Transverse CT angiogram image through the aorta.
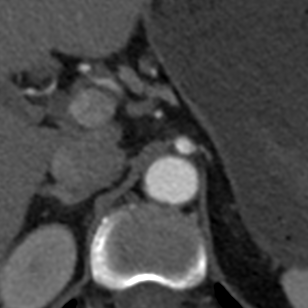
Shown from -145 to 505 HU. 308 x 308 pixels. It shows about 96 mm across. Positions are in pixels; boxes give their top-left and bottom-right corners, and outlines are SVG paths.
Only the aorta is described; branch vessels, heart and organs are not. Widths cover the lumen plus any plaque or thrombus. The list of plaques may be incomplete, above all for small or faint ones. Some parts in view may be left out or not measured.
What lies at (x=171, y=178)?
Contrast-filled lumen of the aorta.
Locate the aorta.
x1=144 y1=157 x2=197 y2=201.
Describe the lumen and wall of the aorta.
Contrast-filled lumen: about 320 HU.
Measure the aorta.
Measuring 17 by 14 mm.
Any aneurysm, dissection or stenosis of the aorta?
Not aneurysmal, dissected or narrowed.